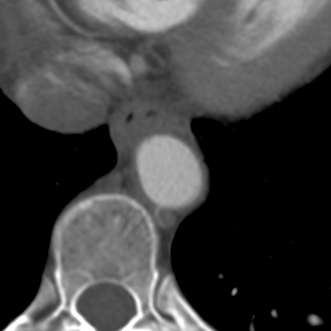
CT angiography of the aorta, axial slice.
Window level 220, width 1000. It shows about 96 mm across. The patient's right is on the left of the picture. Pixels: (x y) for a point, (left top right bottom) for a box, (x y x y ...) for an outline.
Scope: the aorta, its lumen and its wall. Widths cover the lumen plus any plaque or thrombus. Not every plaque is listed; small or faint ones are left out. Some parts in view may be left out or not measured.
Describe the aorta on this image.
Aorta (127 134 200 207): no aneurysm, dissection or stenosis, measuring 23 by 20 mm. Non-calcified wall material: (132 172), on the right side, about 50 HU.